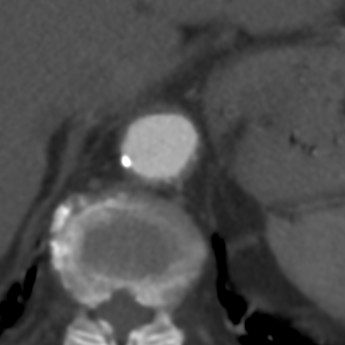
Transverse CT angiogram image through the aorta.
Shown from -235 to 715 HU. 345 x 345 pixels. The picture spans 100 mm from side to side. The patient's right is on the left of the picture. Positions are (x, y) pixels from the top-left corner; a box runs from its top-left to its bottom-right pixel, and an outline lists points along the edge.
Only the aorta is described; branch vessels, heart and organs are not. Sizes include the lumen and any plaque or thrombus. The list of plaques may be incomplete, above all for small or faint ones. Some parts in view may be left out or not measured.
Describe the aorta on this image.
Aorta (119, 101)-(203, 185): not aneurysmal, dissected or narrowed, measuring 25 by 24 mm. Lumen: outline (151, 113) (180, 113) (198, 134) (196, 157) (179, 179) (160, 179) (156, 183) (141, 179) (137, 159) (127, 149) (121, 149) (128, 125), near 390 HU. Non-calcified plaque or thrombus: outline (152, 101) (172, 101) (188, 112) (135, 116) (140, 106), along the anterior wall, about 40 HU. Calcified plaque: (126, 161), on the right posterior side.